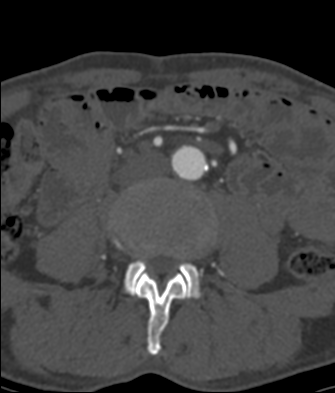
Transverse CT angiography image through the abdomen.
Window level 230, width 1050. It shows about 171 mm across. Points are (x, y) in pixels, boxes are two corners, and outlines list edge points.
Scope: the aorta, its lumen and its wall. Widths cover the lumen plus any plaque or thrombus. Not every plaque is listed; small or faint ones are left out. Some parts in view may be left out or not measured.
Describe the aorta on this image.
Abdominal aorta (173, 147)-(207, 177): not aneurysmal, dissected or narrowed, measuring 18 by 15 mm. Contrast-filled lumen: near 410 HU. Calcified plaque: (206, 167), on the left side.